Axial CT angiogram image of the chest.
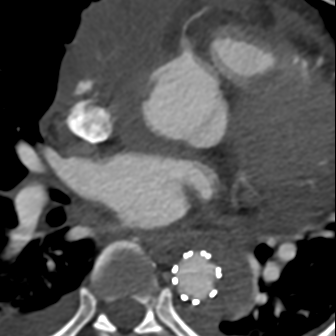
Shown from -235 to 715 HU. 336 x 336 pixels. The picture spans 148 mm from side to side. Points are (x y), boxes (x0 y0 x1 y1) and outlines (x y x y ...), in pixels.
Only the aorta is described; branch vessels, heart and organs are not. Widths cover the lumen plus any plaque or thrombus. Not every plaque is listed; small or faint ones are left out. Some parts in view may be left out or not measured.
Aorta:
Proximal ascending aorta (143 54 227 146): slightly wide (borderline), with no dissection or stenosis, short axis about 35 mm (oblique cut).
Descending aorta (173 240 250 317): dissection, about 34 mm across. True lumen: (198 276), on the right side. Non-calcified plaque or thrombus: (234 285), on the left side. A stent is in place; its struts show as bright spots around the lumen.
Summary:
Borderline calibre of the proximal ascending aorta. Dissection of the descending aorta.